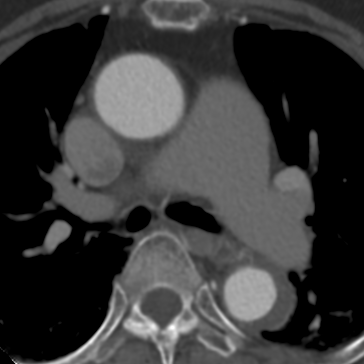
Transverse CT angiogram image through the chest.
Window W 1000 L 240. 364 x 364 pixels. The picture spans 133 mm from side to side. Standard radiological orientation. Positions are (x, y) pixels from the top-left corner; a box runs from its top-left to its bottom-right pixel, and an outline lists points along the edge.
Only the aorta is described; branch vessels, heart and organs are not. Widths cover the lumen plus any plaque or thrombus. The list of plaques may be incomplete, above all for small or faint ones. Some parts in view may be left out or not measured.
Aorta:
Ascending aorta (96, 54)-(183, 137): single lumen, without aneurysm or stenosis, diameter about 32 mm.
Descending aorta (222, 259)-(292, 329): not aneurysmal, dissected or narrowed, measuring 26 by 26 mm. Patent lumen: (249, 293), near 390 HU. Non-calcified wall material: (283, 300), along the left wall, about 50 HU.
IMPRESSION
No aneurysm, dissection or stenosis here. Atherosclerosis, with non-calcified plaque or thrombus.